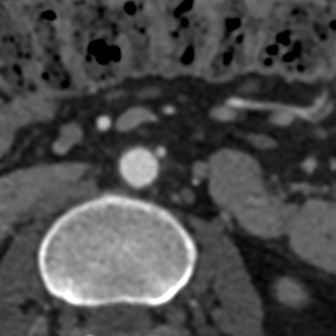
Axial CT angiography image of the abdomen.
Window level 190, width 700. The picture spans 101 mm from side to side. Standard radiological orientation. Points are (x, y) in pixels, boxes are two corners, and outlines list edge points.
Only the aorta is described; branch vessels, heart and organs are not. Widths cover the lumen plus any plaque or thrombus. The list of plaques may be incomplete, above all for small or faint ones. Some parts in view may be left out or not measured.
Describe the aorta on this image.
Abdominal aorta: (119, 149)-(156, 186)
- finding: normal
- size: diameter about 11 mm
- patent lumen: about 360 HU